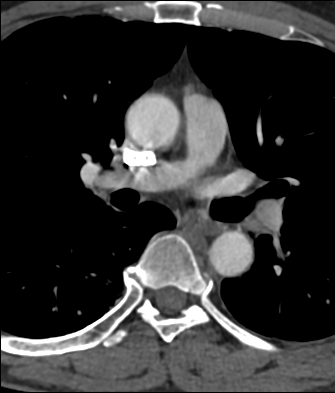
CT angiogram of the chest, axial slice.
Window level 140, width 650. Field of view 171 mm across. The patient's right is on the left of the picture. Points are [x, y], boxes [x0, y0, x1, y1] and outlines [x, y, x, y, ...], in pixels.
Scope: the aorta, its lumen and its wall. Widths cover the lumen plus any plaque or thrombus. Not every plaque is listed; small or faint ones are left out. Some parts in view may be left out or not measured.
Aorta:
Ascending aorta [127, 96, 178, 147]: no aneurysm, dissection or stenosis, measuring 28 by 26 mm.
Descending thoracic aorta [211, 232, 251, 274]: no aneurysm, dissection or stenosis, diameter about 22 mm.
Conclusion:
No aneurysm, dissection or stenosis here.